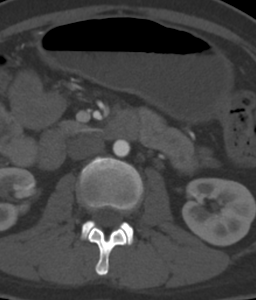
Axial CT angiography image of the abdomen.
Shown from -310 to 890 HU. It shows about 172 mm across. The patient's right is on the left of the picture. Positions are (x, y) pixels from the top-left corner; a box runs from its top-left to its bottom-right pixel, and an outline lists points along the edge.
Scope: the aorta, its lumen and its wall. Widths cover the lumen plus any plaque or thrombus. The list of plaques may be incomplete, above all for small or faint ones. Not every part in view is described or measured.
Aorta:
Abdominal aorta (114, 140)-(128, 155): normal, measuring 11 by 10 mm.
Summary:
Normal aorta here.